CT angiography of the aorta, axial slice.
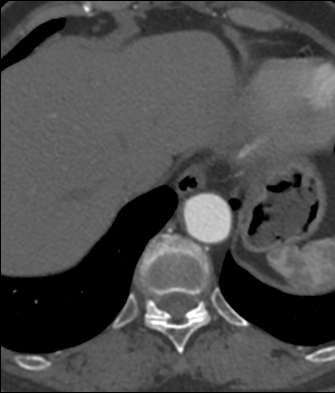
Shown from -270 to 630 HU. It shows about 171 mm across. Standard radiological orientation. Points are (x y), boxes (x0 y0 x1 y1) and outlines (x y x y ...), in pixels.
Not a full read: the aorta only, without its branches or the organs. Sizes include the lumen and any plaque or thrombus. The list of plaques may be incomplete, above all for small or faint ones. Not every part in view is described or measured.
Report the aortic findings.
[{"segment": "aorta", "location": "(178 194 230 241)", "finding": "single lumen, without aneurysm or stenosis", "size": "measuring 28 by 24 mm", "non-calcified wall material": "outline (183 202 185 203 185 229 178 221 178 208), on the right side, near 50 HU"}]